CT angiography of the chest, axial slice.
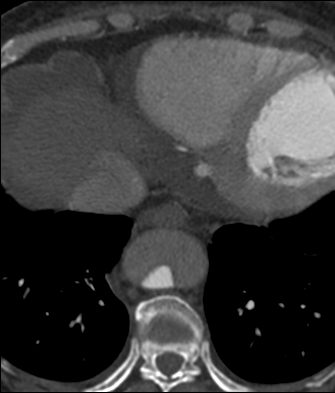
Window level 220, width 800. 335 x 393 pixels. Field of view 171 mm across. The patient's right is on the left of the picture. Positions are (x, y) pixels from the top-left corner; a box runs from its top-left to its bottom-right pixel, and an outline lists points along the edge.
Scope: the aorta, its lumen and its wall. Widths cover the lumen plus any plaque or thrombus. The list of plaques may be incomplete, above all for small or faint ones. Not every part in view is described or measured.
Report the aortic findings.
Descending aorta: (124, 231)-(206, 289)
- finding: dissection
- size: about 30 mm wide, cut at a slant
- true lumen: (159, 278), on the posterior side
- non-calcified plaque or thrombus: (174, 250)